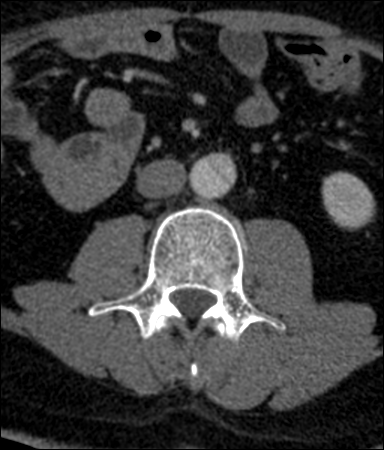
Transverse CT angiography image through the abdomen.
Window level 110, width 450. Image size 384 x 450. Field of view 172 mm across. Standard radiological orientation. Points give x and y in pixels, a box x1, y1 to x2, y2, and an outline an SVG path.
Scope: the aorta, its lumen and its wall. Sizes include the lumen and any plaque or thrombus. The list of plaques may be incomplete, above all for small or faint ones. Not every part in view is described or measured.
Findings:
Abdominal aorta x1=191 y1=155 x2=233 y2=197: dissection, with two lumens, 21 x 18 mm. True lumen: (x=226, y=167), on the left anterior side. False lumen: (x=205, y=182), along the right posterior wall, about 160 HU.
Impression:
Dissection of the abdominal aorta.